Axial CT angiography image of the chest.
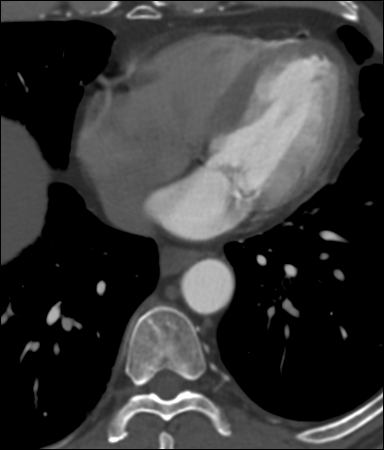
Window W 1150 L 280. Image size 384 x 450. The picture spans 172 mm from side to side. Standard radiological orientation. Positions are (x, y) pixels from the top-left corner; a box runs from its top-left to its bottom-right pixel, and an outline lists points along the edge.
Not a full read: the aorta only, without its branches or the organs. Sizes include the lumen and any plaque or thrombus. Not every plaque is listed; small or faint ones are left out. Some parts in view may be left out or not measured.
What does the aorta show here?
Descending aorta: outline (202, 260) (221, 261) (230, 270) (233, 279) (228, 301) (212, 312) (195, 311) (186, 302) (182, 293) (183, 275)
- finding: single lumen, without aneurysm or stenosis
- size: diameter about 24 mm
- contrast-filled lumen: about 520 HU